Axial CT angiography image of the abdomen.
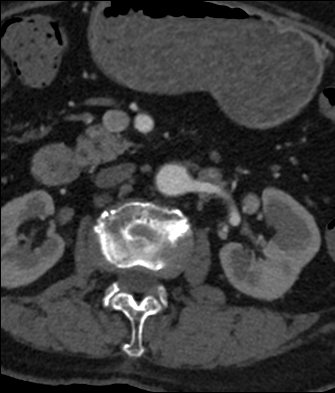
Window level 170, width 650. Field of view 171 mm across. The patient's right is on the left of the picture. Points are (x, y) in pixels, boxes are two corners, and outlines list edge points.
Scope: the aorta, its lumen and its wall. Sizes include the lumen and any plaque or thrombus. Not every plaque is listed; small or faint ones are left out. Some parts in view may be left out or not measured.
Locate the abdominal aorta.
(156, 165)-(189, 194).
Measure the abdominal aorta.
18 x 15 mm.
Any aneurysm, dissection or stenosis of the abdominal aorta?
No aneurysm, dissection or stenosis.
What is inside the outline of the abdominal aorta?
Lumen: about 270 HU.